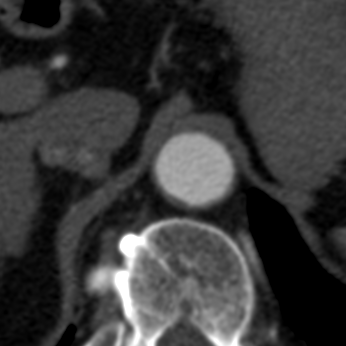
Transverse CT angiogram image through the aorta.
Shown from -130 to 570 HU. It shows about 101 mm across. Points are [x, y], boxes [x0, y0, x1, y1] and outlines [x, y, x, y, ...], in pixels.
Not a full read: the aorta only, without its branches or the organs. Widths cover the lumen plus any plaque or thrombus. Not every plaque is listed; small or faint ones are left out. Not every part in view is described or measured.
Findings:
Aorta outline [182, 133, 201, 133, 219, 142, 231, 158, 234, 184, 210, 206, 183, 206, 156, 182, 156, 159]: single lumen, without aneurysm or stenosis, measuring 23 by 22 mm.
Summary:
No aneurysm, dissection or stenosis here.